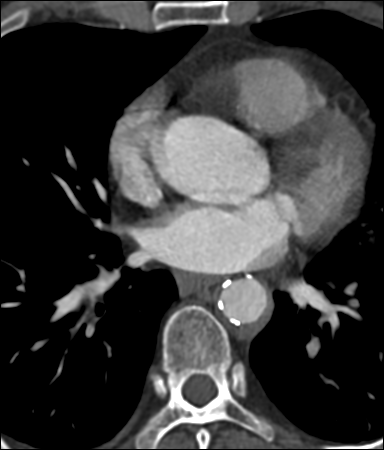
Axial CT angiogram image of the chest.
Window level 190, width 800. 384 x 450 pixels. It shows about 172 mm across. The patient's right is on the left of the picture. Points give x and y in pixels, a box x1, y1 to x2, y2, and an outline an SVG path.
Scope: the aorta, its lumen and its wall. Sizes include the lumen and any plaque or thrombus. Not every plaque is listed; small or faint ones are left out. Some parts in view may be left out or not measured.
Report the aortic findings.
Descending thoracic aorta x1=215 y1=278 x2=272 y2=336: single lumen, without aneurysm or stenosis, about 26 mm across. Contrast-filled lumen: outline M246 279H254L264 289L266 305L255 320L240 321L224 313L225 302L222 301L221 295L231 282Z, near 320 HU. Non-calcified wall material: (x=218, y=293), on the right anterior side; outline M218 311H222L225 318L236 326L240 323L253 326L261 314H268L269 318L251 336H238L224 325Z, on the posterior side.